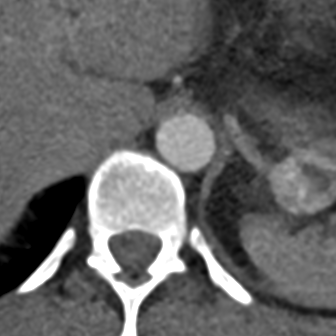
Transverse CT angiography image through the aorta.
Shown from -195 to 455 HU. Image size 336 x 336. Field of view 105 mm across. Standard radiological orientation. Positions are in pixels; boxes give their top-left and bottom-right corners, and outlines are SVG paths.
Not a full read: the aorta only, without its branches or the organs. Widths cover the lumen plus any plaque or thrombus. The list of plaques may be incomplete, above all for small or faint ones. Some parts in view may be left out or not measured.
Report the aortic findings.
Aorta x1=157 y1=112 x2=213 y2=169: unremarkable, 19 x 17 mm.